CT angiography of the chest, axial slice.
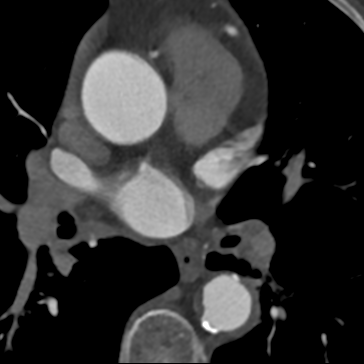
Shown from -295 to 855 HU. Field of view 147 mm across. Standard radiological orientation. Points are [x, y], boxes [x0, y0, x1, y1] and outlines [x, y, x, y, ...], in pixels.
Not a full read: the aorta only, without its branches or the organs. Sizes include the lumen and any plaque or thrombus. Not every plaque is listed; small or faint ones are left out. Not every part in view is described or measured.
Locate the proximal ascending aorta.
Outline [111, 50, 129, 51, 143, 58, 160, 75, 168, 93, 163, 122, 141, 142, 114, 143, 106, 140, 89, 125, 84, 115, 81, 100, 84, 73, 101, 53].
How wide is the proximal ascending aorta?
Diameter about 37 mm.
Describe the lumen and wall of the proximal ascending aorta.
Lumen: near 530 HU.
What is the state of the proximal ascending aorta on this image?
Slightly wide (borderline), with no dissection or stenosis.
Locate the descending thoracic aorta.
Outline [224, 274, 236, 274, 251, 289, 251, 310, 246, 321, 238, 328, 211, 333, 199, 323, 197, 295, 213, 277].
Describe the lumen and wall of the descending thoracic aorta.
Lumen: near 510 HU. Non-calcified wall material: [200, 308], on the right side, near 20 HU. Calcified plaque: [205, 324], along the right posterior wall.
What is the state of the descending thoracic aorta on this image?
Not aneurysmal, dissected or narrowed.
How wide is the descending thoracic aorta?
25 x 22 mm.